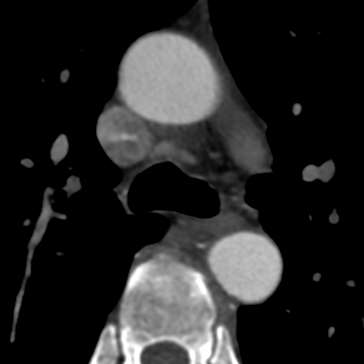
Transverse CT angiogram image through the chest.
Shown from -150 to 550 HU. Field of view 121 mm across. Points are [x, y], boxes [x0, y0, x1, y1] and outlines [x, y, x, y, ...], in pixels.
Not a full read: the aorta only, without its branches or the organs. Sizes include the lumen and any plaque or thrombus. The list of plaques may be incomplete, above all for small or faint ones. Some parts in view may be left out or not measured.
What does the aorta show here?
Ascending aorta [123, 34, 214, 122]: single lumen, without aneurysm or stenosis, measuring 32 by 29 mm. Patent lumen: near 310 HU.
Descending thoracic aorta [209, 233, 279, 301]: single lumen, without aneurysm or stenosis, diameter about 23 mm. Patent lumen: about 350 HU.